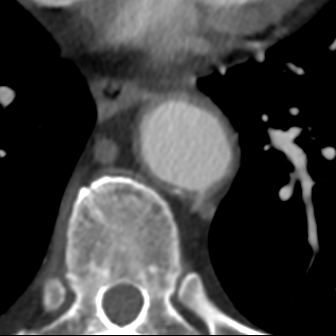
CT angiography of the chest, axial slice.
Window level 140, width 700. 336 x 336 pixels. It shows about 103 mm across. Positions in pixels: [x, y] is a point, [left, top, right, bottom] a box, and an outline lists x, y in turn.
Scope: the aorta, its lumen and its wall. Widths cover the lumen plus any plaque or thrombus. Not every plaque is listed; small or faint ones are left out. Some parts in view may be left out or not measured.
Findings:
Descending aorta [136, 97, 231, 199]: no aneurysm, dissection or stenosis, about 30 mm across. Patent lumen: near 260 HU. Non-calcified plaque or thrombus: [169, 187], on the posterior side; [185, 194], on the posterior side.
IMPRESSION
No aneurysm, dissection or stenosis here. Atherosclerosis, with non-calcified plaque or thrombus.